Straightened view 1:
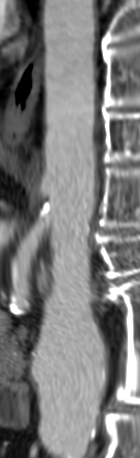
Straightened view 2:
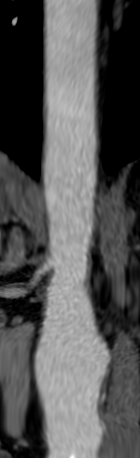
Straightened (curved planar) CT angiogram reformats of the aorta in two planes at right angles.
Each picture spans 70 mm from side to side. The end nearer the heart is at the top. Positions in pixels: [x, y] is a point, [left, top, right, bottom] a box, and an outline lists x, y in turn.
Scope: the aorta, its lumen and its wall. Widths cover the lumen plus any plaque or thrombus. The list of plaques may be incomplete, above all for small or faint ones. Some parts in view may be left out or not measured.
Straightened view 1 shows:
Aorta from the descending thoracic part to the abdominal part [40, 0, 94, 294]: not aneurysmal, dissected or narrowed, up to about 25 mm wide on this picture. Calcified plaque: [46, 207].
Abdominal aorta [31, 282, 105, 457]: aneurysm, up to about 35 mm wide on this picture. Calcified plaque: [93, 433].
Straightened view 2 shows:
Aorta from the descending thoracic part to the abdominal part [45, 0, 95, 294]: no aneurysm, dissection or stenosis, greatest width here about 24 mm.
Abdominal aorta [35, 281, 109, 457]: aneurysm, up to about 35 mm wide on this picture. Calcified plaque: [72, 457].
IMPRESSION
Aneurysm of the abdominal aorta. Aortic wall calcification.